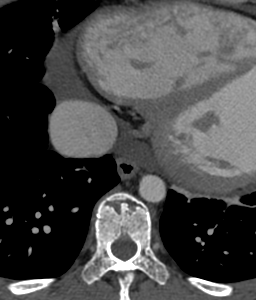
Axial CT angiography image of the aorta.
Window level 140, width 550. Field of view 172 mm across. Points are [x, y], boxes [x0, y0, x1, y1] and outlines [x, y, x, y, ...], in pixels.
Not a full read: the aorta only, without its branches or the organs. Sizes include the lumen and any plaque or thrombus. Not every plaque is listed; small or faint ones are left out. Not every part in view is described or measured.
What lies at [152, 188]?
Patent lumen of the aorta.
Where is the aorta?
Outline [146, 176, 154, 176, 162, 182, 164, 193, 157, 201, 146, 199, 140, 192, 140, 184].
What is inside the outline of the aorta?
Patent lumen: near 190 HU.
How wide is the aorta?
Diameter about 17 mm.
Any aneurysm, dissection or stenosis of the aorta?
Normal.